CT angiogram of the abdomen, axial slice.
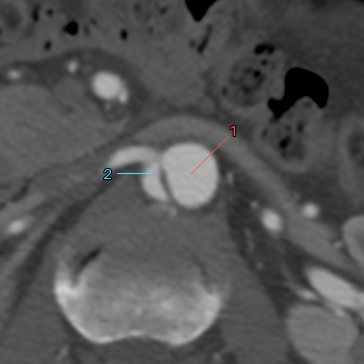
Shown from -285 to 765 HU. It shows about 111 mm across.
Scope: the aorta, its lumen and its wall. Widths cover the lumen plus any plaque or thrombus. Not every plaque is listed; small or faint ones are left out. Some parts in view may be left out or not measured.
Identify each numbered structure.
1. True lumen of the abdominal aorta.
2. False lumen of the abdominal aorta.
Dissection of the abdominal aorta.